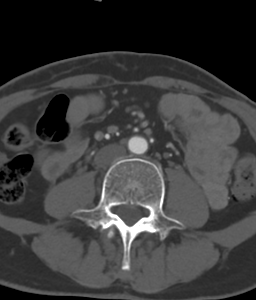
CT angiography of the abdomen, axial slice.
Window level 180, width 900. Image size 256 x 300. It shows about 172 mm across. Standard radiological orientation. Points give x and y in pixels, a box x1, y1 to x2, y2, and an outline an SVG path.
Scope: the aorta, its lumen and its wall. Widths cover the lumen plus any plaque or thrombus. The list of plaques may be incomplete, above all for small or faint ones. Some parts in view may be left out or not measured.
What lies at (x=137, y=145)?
Lumen of the abdominal aorta.
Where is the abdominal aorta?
x1=129 y1=137 x2=146 y2=153.
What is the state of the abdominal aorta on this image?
No aneurysm, dissection or stenosis.
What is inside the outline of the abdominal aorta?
Lumen: near 390 HU.
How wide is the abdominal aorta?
13 x 11 mm.